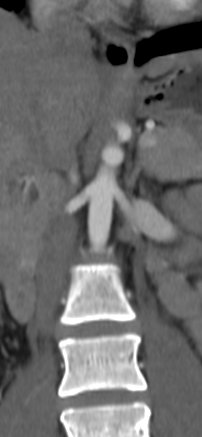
Coronal CT angiography reformat of the abdominal aorta.
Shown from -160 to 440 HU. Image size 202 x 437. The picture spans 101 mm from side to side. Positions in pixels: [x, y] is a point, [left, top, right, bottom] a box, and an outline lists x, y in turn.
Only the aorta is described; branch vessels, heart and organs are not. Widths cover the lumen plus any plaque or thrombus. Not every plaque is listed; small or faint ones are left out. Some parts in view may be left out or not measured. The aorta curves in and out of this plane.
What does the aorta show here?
[{"segment": "abdominal aorta", "location": "outline [108, 145, 115, 145, 122, 153, 122, 159, 118, 164, 107, 168, 112, 170, 120, 196, 111, 201, 109, 228, 102, 247, 94, 247, 89, 233, 91, 203, 85, 191, 106, 164, 103, 151]", "finding": "unremarkable", "size": "up to about 13 mm wide on this picture"}]